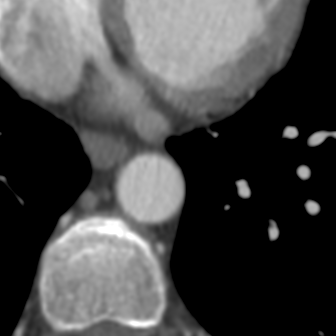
CT angiogram of the chest, axial slice.
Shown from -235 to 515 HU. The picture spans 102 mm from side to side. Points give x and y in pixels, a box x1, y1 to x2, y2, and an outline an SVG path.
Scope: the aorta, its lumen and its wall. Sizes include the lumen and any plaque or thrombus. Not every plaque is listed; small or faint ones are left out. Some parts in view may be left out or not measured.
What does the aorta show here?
Descending aorta x1=118 y1=155 x2=181 y2=220: unremarkable, about 20 mm across.